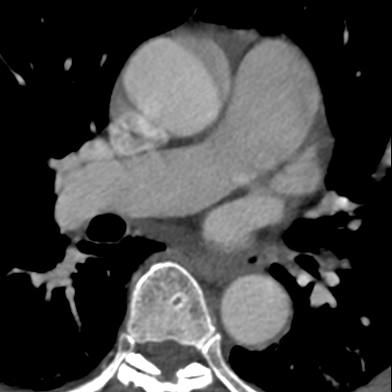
Transverse CT angiography image through the chest.
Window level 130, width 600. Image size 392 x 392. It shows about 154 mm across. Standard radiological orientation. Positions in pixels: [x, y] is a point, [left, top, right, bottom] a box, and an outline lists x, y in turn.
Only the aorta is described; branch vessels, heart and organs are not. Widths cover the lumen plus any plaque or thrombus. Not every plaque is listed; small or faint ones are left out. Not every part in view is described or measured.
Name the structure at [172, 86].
Lumen of the proximal ascending aorta.
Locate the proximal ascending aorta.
[124, 33, 227, 135].
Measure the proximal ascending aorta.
41 x 40 mm.
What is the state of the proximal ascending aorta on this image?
Mildly dilated; no dissection or stenosis.
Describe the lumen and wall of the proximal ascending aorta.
Lumen: near 220 HU.
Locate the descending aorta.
[221, 276, 287, 343].
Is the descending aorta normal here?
Not aneurysmal, dissected or narrowed.
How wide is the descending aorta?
Diameter about 27 mm.
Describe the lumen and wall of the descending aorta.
Lumen: about 210 HU.